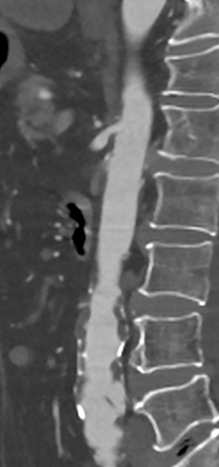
Sagittal CT angiography reformat of the abdominal aorta.
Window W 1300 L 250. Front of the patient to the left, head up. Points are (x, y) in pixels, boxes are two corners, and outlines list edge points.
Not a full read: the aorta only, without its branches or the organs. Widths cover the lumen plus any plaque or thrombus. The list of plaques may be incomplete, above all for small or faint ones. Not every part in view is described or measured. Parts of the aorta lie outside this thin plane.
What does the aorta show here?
Descending aorta: outline (124, 0) (165, 0) (151, 24) (141, 35) (132, 35) (126, 27) (123, 16)
- finding: not aneurysmal, dissected or narrowed
- size: cut off-center by this plane
Aorta from the diaphragm to the abdominal part: outline (130, 78) (139, 80) (150, 102) (148, 138) (139, 176) (145, 178) (137, 191) (131, 237) (126, 252) (121, 254) (119, 268) (100, 270) (99, 234) (109, 175) (106, 161) (116, 146) (117, 134) (113, 127) (122, 118) (124, 92)
- finding: single lumen, without aneurysm or stenosis
Abdominal aorta: outline (100, 271) (118, 271) (119, 284) (116, 286) (124, 293) (121, 297) (124, 299) (121, 305) (124, 316) (119, 320) (126, 324) (129, 338) (121, 344) (119, 352) (82, 352) (81, 340) (76, 334) (79, 315) (89, 307) (91, 300) (86, 295) (99, 283)
- finding: narrowed lumen (stenosis)
- patent lumen: outline (100, 271) (118, 272) (117, 279) (101, 276) (104, 288) (114, 282) (119, 289) (119, 295) (114, 298) (112, 306) (118, 338) (112, 352) (84, 350) (88, 336) (87, 324) (91, 317) (90, 303) (96, 301) (93, 295) (98, 296) (103, 291) (98, 288), about 510 HU
- non-calcified plaque or thrombus: outline (83, 309) (89, 310) (90, 314) (87, 320) (80, 325) (85, 332) (79, 336) (76, 334) (78, 330) (75, 325); (117, 311); outline (119, 323) (125, 325) (129, 332) (127, 336) (119, 335) (117, 328)
- wall calcification: (119, 352)
Abdominal aorta: outline (82, 353) (119, 353) (116, 360) (124, 393) (124, 410) (120, 414) (122, 420) (86, 422) (82, 418) (82, 400) (77, 398) (79, 388) (77, 383) (84, 378)
- finding: not aneurysmal, dissected or narrowed
- patent lumen: outline (92, 353) (112, 353) (116, 358) (109, 364) (111, 376) (108, 380) (112, 385) (115, 382) (121, 385) (124, 410) (112, 422) (86, 421) (89, 415) (86, 406) (82, 403) (82, 387) (88, 378) (86, 364) (90, 362), about 490 HU
- wall calcification: (82, 414); (85, 355); (119, 353)